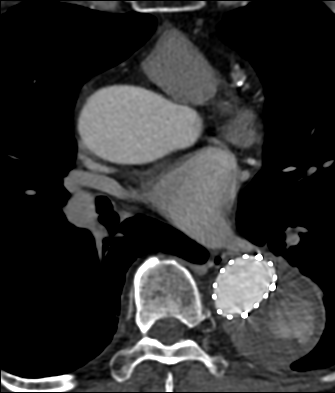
CT angiogram of the chest, axial slice.
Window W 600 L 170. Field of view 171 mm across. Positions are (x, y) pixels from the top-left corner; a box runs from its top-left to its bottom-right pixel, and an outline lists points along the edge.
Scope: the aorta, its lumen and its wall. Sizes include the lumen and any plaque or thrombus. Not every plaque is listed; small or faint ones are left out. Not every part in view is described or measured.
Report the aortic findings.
Ascending aorta (79, 86)-(199, 163): borderline in width, below aneurysm size; no dissection or stenosis, about 39 mm wide, cut at a slant.
Descending thoracic aorta (215, 257)-(324, 363): dissected and aneurysmal, measuring 61 by 49 mm. True lumen: outline (249, 257) (250, 263) (263, 260) (271, 267) (271, 282) (265, 283) (261, 300) (257, 296) (235, 315) (224, 315) (215, 306) (219, 301) (217, 276) (225, 274) (225, 268) (233, 266) (237, 258), along the right anterior wall. False lumen: outline (280, 323) (291, 330) (287, 336) (283, 336) (279, 331) (278, 324), on the left posterior side; outline (302, 322) (308, 327) (299, 336) (296, 336) (293, 333) (295, 330) (293, 327), on the left posterior side. Non-calcified wall material: outline (271, 258) (286, 263) (305, 279) (324, 307) (324, 325) (317, 341) (305, 353) (282, 363) (248, 357) (223, 319) (240, 315) (242, 322) (253, 322) (250, 310) (277, 289), along the left posterior wall, about 50 HU. A stent is in place; its struts show as bright spots around the lumen.
The ascending aorta is spared here and on the rest of the scan: Stanford type B.